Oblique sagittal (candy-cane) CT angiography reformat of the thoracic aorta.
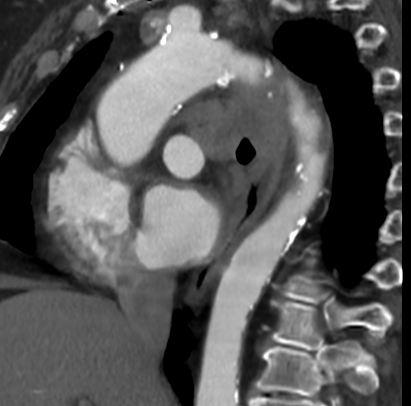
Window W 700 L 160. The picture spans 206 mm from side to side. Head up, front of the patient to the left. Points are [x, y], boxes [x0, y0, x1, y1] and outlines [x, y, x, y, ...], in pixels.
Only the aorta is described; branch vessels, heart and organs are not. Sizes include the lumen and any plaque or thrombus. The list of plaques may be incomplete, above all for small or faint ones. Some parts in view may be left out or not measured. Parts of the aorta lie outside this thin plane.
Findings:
Aorta from the ascending part to the arch outline [183, 28, 215, 33, 234, 52, 269, 64, 272, 73, 261, 75, 256, 82, 236, 77, 221, 87, 201, 87, 165, 120, 144, 159, 113, 157, 100, 136, 100, 101, 125, 68, 154, 48, 163, 33]: single lumen, without dissection or stenosis; this cut does not show the true width, up to about 32 mm wide on this picture. Wall calcification: [163, 41]; [214, 35]; [219, 81].
Descending aorta outline [296, 96, 314, 100, 323, 112, 328, 142, 320, 194, 245, 318, 237, 405, 197, 405, 223, 274, 246, 238, 275, 214, 276, 200, 284, 199, 302, 162, 288, 114]: no aneurysm, dissection or stenosis, cut off-center by this plane. Non-calcified plaque or thrombus: outline [294, 175, 300, 178, 301, 184, 295, 192, 289, 195, 287, 194, 290, 189, 288, 185, 293, 181]; outline [304, 100, 314, 100, 318, 109, 323, 112, 324, 134, 328, 138, 324, 146, 327, 149, 326, 154, 319, 154, 313, 146, 319, 129, 319, 121, 315, 115, 304, 109]. Wall calcification: [236, 395]; [292, 235]; [299, 167].
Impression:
No dissection or stenosis here. Atherosclerosis, with calcified and non-calcified wall material.